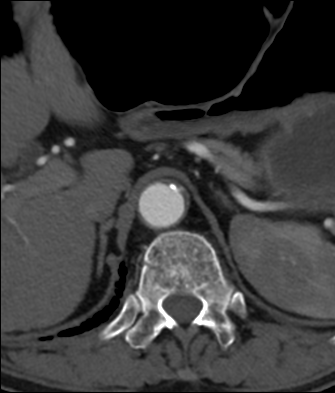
Axial CT angiogram image of the aorta.
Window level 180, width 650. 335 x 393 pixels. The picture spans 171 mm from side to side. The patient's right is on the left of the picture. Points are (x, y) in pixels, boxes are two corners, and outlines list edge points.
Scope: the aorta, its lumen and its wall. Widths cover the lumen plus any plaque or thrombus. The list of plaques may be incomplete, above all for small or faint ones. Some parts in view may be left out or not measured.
Aorta:
Aorta (138, 179)-(188, 230): not aneurysmal, dissected or narrowed, 26 x 26 mm. Contrast-filled lumen: outline (157, 182) (168, 186) (173, 193) (180, 193) (184, 205) (181, 215) (173, 223) (164, 227) (152, 226) (144, 219) (139, 210) (141, 193). Non-calcified wall material: (166, 182), on the anterior side; outline (184, 197) (188, 200) (188, 209) (184, 219) (177, 226) (171, 228) (170, 225) (183, 213), on the left posterior side. Calcified plaque: (173, 187), on the left anterior side.
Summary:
No aneurysm, dissection or stenosis here. Calcified plaque and non-calcified plaque or thrombus.